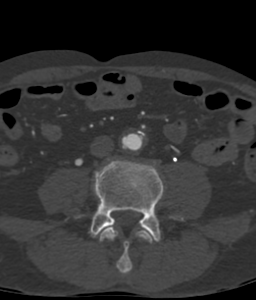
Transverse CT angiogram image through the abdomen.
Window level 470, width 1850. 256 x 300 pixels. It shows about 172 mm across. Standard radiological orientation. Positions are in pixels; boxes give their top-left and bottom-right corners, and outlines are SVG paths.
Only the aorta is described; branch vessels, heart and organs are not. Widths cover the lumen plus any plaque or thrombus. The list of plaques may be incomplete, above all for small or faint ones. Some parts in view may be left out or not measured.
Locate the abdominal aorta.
x1=119 y1=128 x2=146 y2=153.
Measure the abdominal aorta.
20 x 17 mm.
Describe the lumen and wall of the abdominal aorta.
Contrast-filled lumen: outline M131 133H134L136 136L140 135L142 138L141 145L136 150L130 149L126 147L125 143H122V138Z, taking 45% of the vessel's area. Non-calcified plaque or thrombus: outline M143 139H146V145L138 153H126L124 151L127 148L136 151L141 147Z, along the left posterior wall; (x=129, y=131), along the right anterior wall.
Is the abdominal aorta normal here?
Wall thickening from plaque or thrombus, without a tight stenosis.